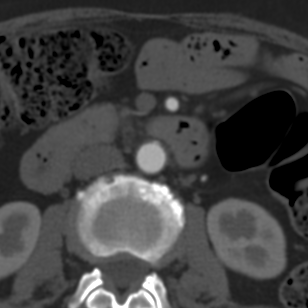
Transverse CT angiogram image through the abdomen.
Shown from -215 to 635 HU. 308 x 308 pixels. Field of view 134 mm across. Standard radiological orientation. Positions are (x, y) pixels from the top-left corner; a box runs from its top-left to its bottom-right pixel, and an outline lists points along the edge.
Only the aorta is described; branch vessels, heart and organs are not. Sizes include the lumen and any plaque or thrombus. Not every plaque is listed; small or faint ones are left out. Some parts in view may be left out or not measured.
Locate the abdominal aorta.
Outline (150, 142) (156, 142) (165, 153) (164, 164) (154, 172) (144, 171) (137, 163) (137, 152).
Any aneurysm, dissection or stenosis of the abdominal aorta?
No aneurysm, dissection or stenosis.
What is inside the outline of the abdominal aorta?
Lumen: near 350 HU.
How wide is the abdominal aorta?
13 x 13 mm.